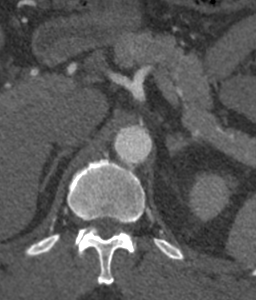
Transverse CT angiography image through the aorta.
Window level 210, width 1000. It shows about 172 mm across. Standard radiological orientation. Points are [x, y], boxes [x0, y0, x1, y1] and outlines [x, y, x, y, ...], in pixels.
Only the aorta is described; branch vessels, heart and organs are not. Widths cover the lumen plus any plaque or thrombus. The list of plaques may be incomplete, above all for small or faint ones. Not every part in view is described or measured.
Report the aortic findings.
Aorta: [115, 125, 151, 164]
- finding: mildly dilated
- size: measuring 26 by 25 mm